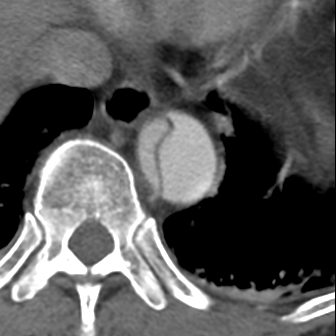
Axial CT angiogram image of the chest.
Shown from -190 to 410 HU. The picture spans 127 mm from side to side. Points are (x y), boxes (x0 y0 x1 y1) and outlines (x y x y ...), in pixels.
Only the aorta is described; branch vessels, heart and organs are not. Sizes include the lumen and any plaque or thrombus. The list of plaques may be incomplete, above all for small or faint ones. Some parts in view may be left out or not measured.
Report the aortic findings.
Descending thoracic aorta outline (168 114 195 120 202 127 214 152 214 183 200 197 189 202 167 199 146 177 141 163 139 147 143 130): dissection, short axis about 28 mm (oblique cut). True lumen: outline (155 122 164 128 161 131 152 129 159 137 152 143 151 150 147 147 145 150 152 153 157 185 146 177 145 170 150 168 143 167 139 154 139 147 143 143 141 134), along the right wall, near 200 HU. False lumen: outline (173 114 195 120 202 127 214 152 213 181 201 183 201 192 193 193 194 199 189 202 167 199 163 195 164 175 159 152 162 143 173 138), near 230 HU.